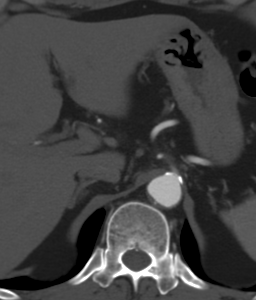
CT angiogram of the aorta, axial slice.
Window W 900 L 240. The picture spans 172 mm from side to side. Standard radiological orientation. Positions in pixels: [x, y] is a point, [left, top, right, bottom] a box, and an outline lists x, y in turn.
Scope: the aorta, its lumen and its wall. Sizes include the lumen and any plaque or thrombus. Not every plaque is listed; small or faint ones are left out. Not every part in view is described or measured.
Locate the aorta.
[147, 171, 183, 207].
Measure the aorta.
27 x 22 mm.
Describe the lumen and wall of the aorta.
Contrast-filled lumen: about 420 HU. Wall calcification: [180, 179], along the left anterior wall.
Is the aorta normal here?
Single lumen, without aneurysm or stenosis.